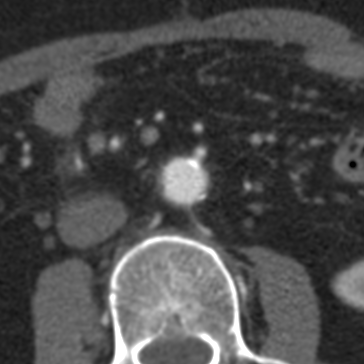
Axial CT angiogram image of the abdomen.
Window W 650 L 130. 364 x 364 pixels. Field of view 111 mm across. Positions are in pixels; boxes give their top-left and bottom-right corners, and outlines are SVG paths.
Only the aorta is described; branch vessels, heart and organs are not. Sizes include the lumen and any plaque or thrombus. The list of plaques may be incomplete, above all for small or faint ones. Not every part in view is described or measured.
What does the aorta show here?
Abdominal aorta x1=162 y1=158 x2=207 y2=203: single lumen, without aneurysm or stenosis, diameter about 14 mm.